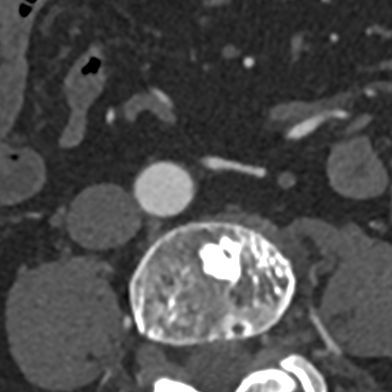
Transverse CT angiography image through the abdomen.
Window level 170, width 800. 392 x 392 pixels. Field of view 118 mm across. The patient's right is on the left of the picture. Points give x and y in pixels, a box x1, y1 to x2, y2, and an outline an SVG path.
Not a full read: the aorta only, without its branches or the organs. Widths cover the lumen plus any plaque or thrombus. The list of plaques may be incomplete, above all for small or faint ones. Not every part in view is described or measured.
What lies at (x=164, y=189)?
Lumen of the abdominal aorta.
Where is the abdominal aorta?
Outline M158 163L176 166L189 179V200L174 213L149 211L137 197V179Z.
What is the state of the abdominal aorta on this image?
Single lumen, without aneurysm or stenosis.
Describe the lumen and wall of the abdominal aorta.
Lumen: near 320 HU.
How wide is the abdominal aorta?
Diameter about 16 mm.